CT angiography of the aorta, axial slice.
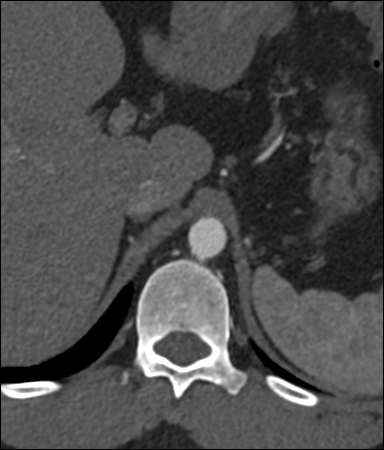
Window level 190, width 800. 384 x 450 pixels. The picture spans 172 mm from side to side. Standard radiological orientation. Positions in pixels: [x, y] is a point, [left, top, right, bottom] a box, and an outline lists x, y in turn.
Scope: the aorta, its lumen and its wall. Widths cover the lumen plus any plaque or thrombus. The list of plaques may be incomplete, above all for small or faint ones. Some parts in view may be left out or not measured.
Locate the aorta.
[189, 218, 224, 257].
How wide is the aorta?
Measuring 18 by 16 mm.
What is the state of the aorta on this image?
Normal.
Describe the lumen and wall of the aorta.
Patent lumen: near 310 HU.